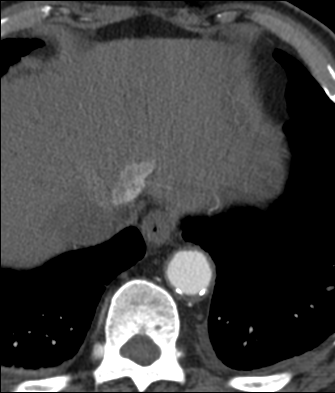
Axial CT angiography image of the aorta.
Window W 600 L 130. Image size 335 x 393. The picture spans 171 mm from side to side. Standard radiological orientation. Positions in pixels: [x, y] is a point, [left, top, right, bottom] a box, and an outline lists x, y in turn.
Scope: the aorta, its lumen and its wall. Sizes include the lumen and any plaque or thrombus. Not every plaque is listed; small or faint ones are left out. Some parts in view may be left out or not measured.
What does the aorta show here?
Aorta outline [182, 245, 193, 246, 213, 261, 214, 279, 210, 290, 202, 298, 183, 299, 169, 286, 164, 269, 165, 258, 174, 248]: non-enhancing thickening of the wall, measuring 29 by 25 mm. Lumen: [189, 272], 65% of the cross-section, near 300 HU. Wall thickening: outline [182, 245, 193, 246, 195, 249, 194, 251, 178, 251, 165, 268, 166, 256, 174, 248], on the right anterior side; outline [184, 293, 196, 294, 199, 298, 183, 299, 181, 295], on the posterior side; [211, 263], on the left side. Calcified plaque: [178, 290], along the right posterior wall; [202, 292], on the left posterior side.